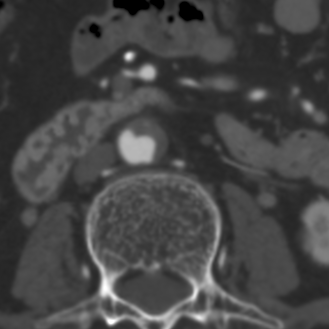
CT angiogram of the abdomen, axial slice.
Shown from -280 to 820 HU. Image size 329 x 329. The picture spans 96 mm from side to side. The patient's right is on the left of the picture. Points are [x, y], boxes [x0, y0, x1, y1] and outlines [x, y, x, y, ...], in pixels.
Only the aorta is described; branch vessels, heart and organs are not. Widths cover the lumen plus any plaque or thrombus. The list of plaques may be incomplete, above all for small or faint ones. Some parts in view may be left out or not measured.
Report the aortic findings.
Abdominal aorta: [120, 119, 167, 164]
- finding: wall thickened by plaque or thrombus, with at most mild narrowing of the lumen
- size: 15 x 13 mm
- patent lumen: outline [126, 130, 134, 135, 148, 135, 154, 141, 154, 154, 148, 162, 127, 162, 122, 157, 120, 134], 50% of the cross-section
- non-calcified wall material: outline [130, 119, 143, 119, 165, 131, 167, 150, 158, 162, 151, 160, 161, 138, 134, 134, 125, 126], along the left anterior wall, near 70 HU